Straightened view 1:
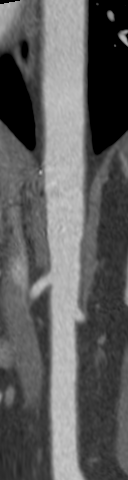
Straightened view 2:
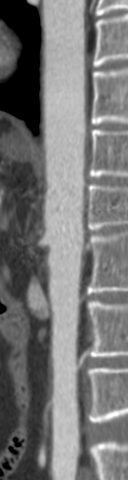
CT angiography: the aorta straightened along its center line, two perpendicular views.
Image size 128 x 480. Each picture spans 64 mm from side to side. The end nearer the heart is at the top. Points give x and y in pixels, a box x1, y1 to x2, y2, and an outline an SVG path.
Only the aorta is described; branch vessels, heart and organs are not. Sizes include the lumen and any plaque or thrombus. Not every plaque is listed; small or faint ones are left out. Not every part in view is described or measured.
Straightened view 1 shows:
Aorta from the descending thoracic part to the abdominal part outline M44 0H84L83 215L76 299L81 317L73 325L75 451L77 468L83 479H54L52 460L53 287L43 279L50 273L52 265L44 162Z: unremarkable, up to about 20 mm wide on this picture.
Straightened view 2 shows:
Aorta from the descending thoracic part to the abdominal part outline M44 0H83L85 127L82 174L84 185L81 210L83 233L74 345L77 367L75 400L79 450L74 479H54L52 472L54 440L53 311L49 288L50 247L42 238L46 231L45 205L48 189L45 156Z: normal, greatest width here about 20 mm.
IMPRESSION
Normal aorta here.